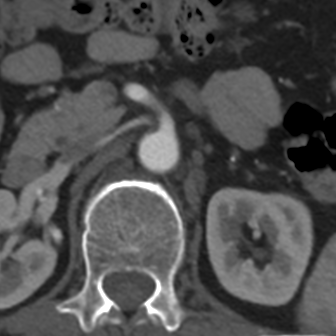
CT angiography of the abdomen, axial slice.
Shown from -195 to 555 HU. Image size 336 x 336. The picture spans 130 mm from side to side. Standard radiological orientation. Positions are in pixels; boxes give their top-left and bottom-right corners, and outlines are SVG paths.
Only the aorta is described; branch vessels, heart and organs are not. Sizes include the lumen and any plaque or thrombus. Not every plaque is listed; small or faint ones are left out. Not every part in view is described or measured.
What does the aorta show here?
Abdominal aorta x1=141 y1=133 x2=175 y2=169: no aneurysm, dissection or stenosis, 15 x 14 mm. Contrast-filled lumen: about 340 HU.